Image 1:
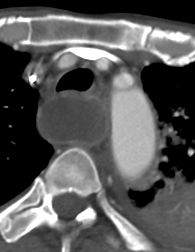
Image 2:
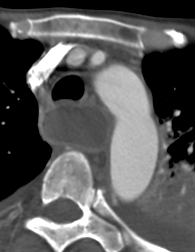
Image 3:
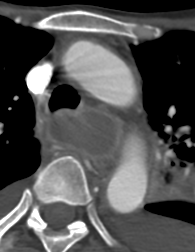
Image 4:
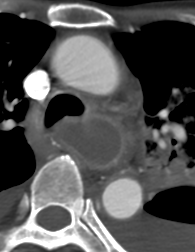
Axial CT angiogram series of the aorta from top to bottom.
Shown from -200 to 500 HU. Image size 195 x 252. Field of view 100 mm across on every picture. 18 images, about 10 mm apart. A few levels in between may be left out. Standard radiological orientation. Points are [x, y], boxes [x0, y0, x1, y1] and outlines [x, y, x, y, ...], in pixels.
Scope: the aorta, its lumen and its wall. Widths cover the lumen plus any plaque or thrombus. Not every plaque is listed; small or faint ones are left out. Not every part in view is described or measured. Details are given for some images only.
Image 2. Aortic arch [95, 66, 157, 199]: not aneurysmal, dissected or narrowed, cut lengthwise, about 24 mm wide.
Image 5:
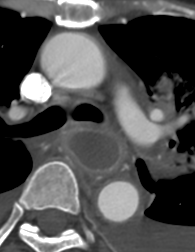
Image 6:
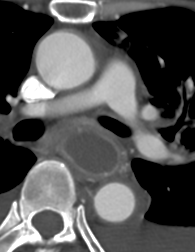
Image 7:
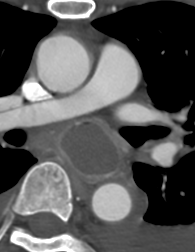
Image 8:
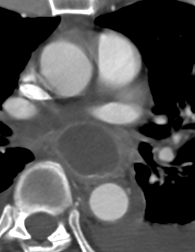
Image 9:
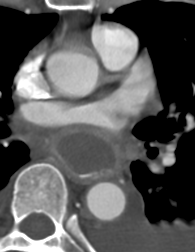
Image 5. Ascending aorta [41, 33, 103, 87]: not aneurysmal, dissected or narrowed, 33 x 28 mm. Descending aorta [99, 182, 137, 220]: no aneurysm, dissection or stenosis, measuring 21 by 20 mm.
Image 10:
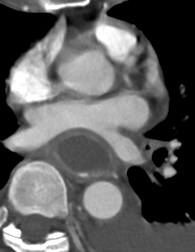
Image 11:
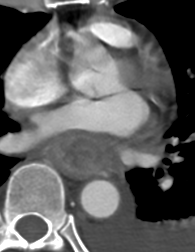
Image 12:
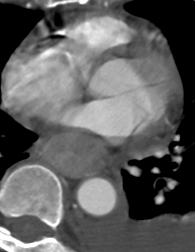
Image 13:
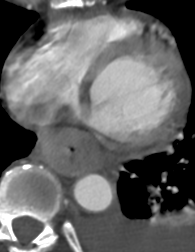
Image 10. Proximal ascending aorta [60, 50, 112, 94]: no aneurysm, dissection or stenosis, short axis about 23 mm (oblique cut). Descending aorta [84, 182, 121, 218]: not aneurysmal, dissected or narrowed, diameter about 19 mm.
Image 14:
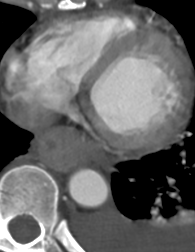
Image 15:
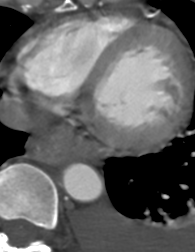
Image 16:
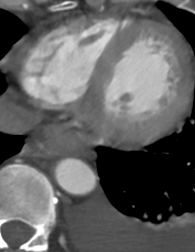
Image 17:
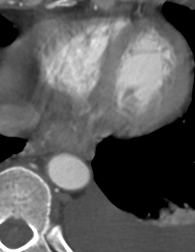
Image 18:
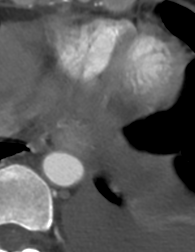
Image 15. Descending aorta [64, 164, 100, 199]: not aneurysmal, dissected or narrowed, 20 x 17 mm.
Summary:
No aneurysm, dissection or stenosis on these images.